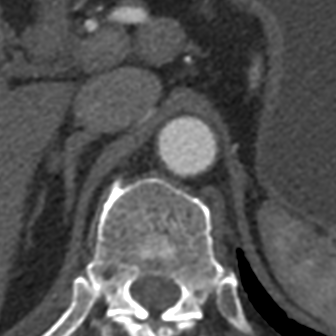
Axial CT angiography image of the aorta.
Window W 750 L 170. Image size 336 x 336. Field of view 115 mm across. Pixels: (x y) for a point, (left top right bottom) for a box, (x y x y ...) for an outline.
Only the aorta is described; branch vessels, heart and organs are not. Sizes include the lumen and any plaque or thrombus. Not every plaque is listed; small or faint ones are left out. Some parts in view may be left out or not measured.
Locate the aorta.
(160 118 214 172).
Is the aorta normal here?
Single lumen, without aneurysm or stenosis.
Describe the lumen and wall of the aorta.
Patent lumen: about 300 HU.
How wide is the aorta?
Diameter about 19 mm.